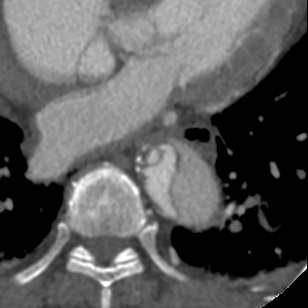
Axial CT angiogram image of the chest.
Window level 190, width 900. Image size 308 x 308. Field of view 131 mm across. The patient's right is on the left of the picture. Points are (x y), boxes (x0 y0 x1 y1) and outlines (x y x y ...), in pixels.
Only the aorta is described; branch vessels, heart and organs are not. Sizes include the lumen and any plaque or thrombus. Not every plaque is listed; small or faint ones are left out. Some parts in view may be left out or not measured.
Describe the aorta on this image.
Descending aorta (136 137 216 222): dissected, with a true and a false lumen, about 27 mm wide, cut at a slant. True lumen: outline (168 143 175 149 176 156 175 175 168 189 173 208 171 216 150 197 143 171 143 168 149 165 147 159 152 151), along the right wall, about 380 HU. False lumen: (194 193), on the left posterior side, near 250 HU. Non-calcified plaque or thrombus: outline (157 137 171 140 157 147 148 144 151 138), on the right anterior side, about 70 HU.